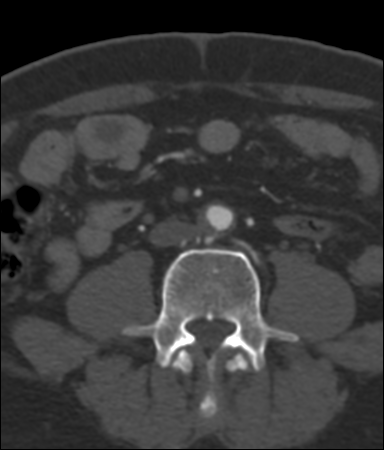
Axial CT angiogram image of the abdomen.
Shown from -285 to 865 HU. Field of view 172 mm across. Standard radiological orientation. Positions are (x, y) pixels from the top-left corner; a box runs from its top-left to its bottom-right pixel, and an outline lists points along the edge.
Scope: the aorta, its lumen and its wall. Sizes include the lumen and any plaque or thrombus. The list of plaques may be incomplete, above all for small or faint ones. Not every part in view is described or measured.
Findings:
Abdominal aorta (201, 204)-(234, 237): wall thickened by plaque or thrombus, with at most mild narrowing of the lumen, measuring 16 by 14 mm. Patent lumen: outline (213, 206) (224, 207) (231, 213) (231, 221) (227, 227) (217, 229) (207, 218) (207, 212), taking 50% of the vessel's area, near 460 HU. Non-calcified wall material: (210, 229), on the right posterior side.
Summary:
Wall thickening (plaque or thrombus) of the abdominal aorta.